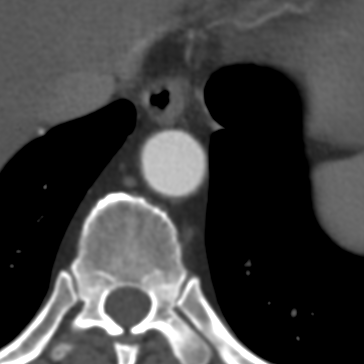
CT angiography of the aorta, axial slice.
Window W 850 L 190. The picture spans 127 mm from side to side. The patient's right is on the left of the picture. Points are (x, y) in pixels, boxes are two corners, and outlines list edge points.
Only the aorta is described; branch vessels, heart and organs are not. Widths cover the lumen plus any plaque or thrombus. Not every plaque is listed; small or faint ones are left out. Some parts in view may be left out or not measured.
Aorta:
Aorta outline (164, 130) (186, 132) (204, 152) (202, 181) (186, 195) (164, 195) (144, 177) (142, 148) (154, 134): no aneurysm, dissection or stenosis, 24 x 22 mm.
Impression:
No aneurysm, dissection or stenosis here.